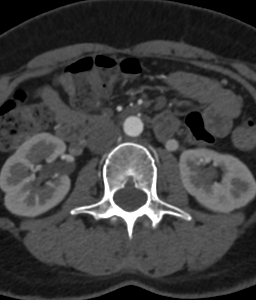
Transverse CT angiography image through the abdomen.
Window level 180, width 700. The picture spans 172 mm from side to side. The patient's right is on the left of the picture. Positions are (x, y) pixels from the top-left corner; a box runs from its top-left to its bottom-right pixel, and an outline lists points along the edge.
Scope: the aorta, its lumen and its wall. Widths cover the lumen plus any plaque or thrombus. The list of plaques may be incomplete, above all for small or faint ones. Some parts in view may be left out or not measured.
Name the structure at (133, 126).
Patent lumen of the abdominal aorta.
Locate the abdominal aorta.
(124, 117)-(142, 135).
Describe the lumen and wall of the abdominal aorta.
Patent lumen: near 310 HU.
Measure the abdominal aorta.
Measuring 13 by 13 mm.
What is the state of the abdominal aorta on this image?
Unremarkable.